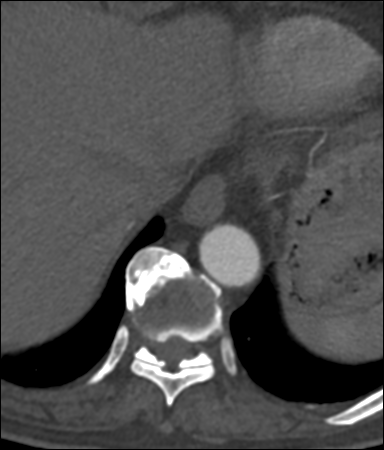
CT angiogram of the aorta, axial slice.
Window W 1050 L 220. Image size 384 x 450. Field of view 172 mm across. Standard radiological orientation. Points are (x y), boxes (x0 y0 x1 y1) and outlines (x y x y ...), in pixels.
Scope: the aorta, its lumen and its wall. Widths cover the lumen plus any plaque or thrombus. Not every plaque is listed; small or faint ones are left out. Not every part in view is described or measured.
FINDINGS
Aorta outline (224 225 242 230 257 249 258 268 255 275 243 284 224 284 218 281 209 274 201 260 203 238 215 228): not aneurysmal, dissected or narrowed, 28 x 24 mm.
Summary:
No aneurysm, dissection or stenosis here.